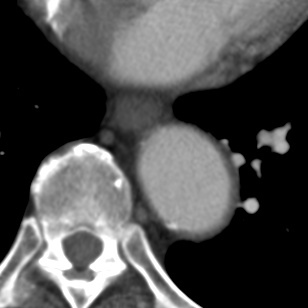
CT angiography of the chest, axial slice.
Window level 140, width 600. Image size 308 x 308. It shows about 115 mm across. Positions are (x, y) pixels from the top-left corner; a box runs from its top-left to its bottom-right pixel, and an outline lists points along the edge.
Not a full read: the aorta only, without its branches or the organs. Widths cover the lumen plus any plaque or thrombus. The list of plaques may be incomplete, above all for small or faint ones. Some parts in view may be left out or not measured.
FINDINGS
Descending thoracic aorta (140, 128)-(229, 231): wider than usual, short axis about 31 mm (oblique cut).
Summary:
Mild dilatation of the descending thoracic aorta.